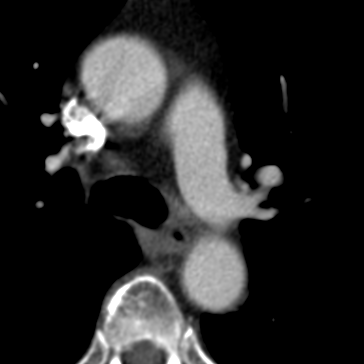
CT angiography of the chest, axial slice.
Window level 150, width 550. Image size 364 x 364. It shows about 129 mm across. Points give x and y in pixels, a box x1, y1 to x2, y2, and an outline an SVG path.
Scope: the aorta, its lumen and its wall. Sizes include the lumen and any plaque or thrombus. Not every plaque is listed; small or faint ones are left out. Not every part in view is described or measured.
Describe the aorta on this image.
Ascending aorta x1=83 y1=39 x2=165 y2=121: no aneurysm, dissection or stenosis, 31 x 29 mm.
Descending aorta x1=181 y1=235 x2=246 y2=311: single lumen, without aneurysm or stenosis, about 23 mm wide, cut at a slant. Lumen: outline M213 236L232 248L243 266V280L237 296L219 310L206 308L191 298L183 280L185 264L193 248L201 239Z.